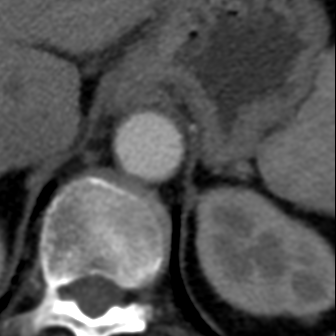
Transverse CT angiography image through the aorta.
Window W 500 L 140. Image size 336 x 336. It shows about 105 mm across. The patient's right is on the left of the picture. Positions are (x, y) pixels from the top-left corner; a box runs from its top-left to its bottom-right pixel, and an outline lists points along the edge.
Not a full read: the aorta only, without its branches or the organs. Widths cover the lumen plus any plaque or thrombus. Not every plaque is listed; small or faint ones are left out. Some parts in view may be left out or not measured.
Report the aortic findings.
Aorta (116, 114)-(179, 175): no aneurysm, dissection or stenosis, 20 x 19 mm. Contrast-filled lumen: about 200 HU.